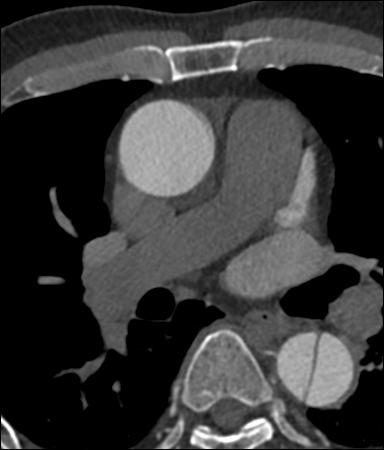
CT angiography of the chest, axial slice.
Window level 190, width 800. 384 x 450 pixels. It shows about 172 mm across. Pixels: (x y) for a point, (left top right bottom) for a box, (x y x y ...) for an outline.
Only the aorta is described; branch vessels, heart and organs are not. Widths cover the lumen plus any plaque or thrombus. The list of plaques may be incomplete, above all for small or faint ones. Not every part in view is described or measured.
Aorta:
Ascending aorta (120 101 212 195): mild dilatation, 42 x 42 mm. Contrast-filled lumen: about 310 HU.
Descending thoracic aorta (278 333 351 405): dissection, about 33 mm across. True lumen: outline (306 333 314 333 315 340 307 388 302 398 299 398 279 375 278 355 290 339), on the right side. False lumen: (333 372), along the left wall, near 320 HU.
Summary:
Mild dilatation of the ascending aorta. Dissection of the descending thoracic aorta. The ascending aorta is spared here and on the rest of the scan: Stanford type B.